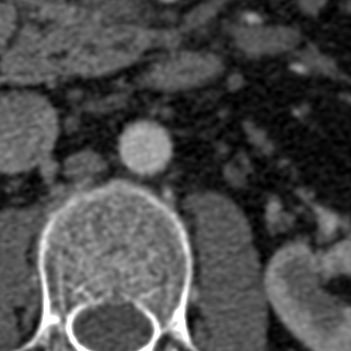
CT angiogram of the abdomen, axial slice.
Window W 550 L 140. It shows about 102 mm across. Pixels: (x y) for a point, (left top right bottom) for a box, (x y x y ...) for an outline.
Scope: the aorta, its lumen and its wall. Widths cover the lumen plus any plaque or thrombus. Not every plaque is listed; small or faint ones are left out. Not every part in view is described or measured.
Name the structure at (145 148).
Patent lumen of the abdominal aorta.
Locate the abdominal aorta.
(122 125 169 173).
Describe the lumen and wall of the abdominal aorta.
Patent lumen: about 210 HU.
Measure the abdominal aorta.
About 14 mm across.
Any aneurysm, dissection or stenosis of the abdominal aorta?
Unremarkable.